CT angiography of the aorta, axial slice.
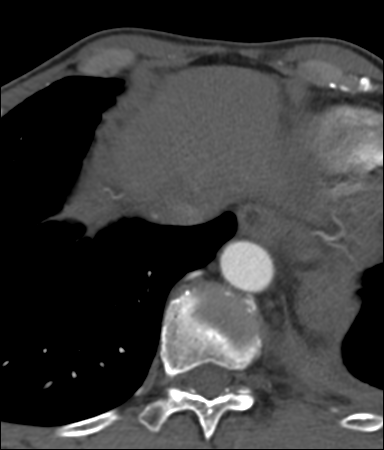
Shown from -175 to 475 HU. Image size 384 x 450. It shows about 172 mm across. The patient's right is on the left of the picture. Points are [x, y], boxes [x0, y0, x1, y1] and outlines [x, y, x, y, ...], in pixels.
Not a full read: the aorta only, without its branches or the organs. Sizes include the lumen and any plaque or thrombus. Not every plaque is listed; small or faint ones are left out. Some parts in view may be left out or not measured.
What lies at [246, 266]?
Contrast-filled lumen of the aorta.
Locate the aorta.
[222, 243, 270, 290].
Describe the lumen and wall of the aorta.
Contrast-filled lumen: near 330 HU.
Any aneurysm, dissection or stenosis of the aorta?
No aneurysm, dissection or stenosis.
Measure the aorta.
Measuring 23 by 20 mm.